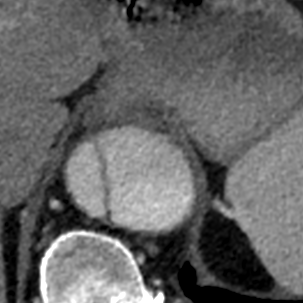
Axial CT angiography image of the chest.
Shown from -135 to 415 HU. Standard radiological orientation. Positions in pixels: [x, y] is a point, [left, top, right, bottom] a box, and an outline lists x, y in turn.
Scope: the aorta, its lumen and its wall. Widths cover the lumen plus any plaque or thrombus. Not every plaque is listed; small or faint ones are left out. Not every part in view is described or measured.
Findings:
Descending aorta [63, 124, 195, 233]: dissection. True lumen: outline [104, 132, 108, 133, 110, 147, 110, 162, 106, 168, 110, 170, 106, 189, 109, 199, 104, 200, 108, 208, 105, 215, 91, 217, 68, 189, 65, 170, 72, 152, 79, 145, 84, 141, 89, 143], along the right wall, near 210 HU. False lumen: outline [130, 125, 166, 136, 166, 141, 179, 147, 189, 162, 195, 197, 191, 212, 172, 229, 157, 232, 130, 229, 111, 219, 109, 132], along the left wall, about 220 HU.
Impression:
Dissection of the descending aorta.